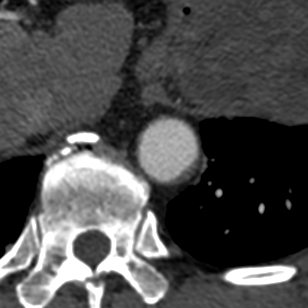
CT angiogram of the aorta, axial slice.
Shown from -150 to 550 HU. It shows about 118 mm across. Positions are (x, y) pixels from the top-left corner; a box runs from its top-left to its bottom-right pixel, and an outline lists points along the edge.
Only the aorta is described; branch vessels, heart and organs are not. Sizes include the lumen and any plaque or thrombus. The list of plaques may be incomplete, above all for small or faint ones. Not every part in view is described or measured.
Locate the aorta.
Outline (167, 121) (181, 122) (190, 131) (195, 145) (195, 168) (182, 181) (166, 181) (156, 177) (142, 165) (140, 159) (140, 146) (146, 131) (158, 122).
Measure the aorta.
Diameter about 23 mm.
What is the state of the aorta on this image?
Single lumen, without aneurysm or stenosis.
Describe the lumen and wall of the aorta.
Lumen: near 310 HU. Non-calcified wall material: outline (192, 160) (195, 161) (193, 172) (182, 181) (173, 181) (172, 178), on the left posterior side.